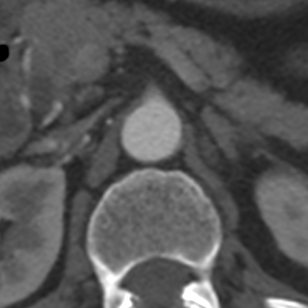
CT angiography of the abdomen, axial slice.
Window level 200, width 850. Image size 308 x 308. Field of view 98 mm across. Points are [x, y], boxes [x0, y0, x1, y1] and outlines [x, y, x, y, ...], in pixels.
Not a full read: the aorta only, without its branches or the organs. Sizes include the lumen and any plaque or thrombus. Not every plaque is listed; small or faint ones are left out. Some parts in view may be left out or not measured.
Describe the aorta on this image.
Abdominal aorta [124, 99, 178, 157]: no aneurysm, dissection or stenosis, about 18 mm across. Lumen: near 310 HU.